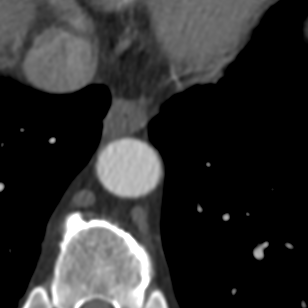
Transverse CT angiogram image through the chest.
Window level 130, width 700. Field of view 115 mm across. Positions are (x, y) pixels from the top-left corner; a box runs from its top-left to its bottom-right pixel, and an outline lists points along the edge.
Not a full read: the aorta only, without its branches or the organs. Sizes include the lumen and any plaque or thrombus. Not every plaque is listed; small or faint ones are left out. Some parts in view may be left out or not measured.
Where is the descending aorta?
(97, 139)-(158, 196).
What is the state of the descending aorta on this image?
Normal.
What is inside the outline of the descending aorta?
Patent lumen: near 290 HU.
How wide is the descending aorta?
Diameter about 22 mm.